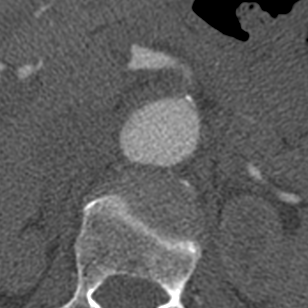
Axial CT angiogram image of the aorta.
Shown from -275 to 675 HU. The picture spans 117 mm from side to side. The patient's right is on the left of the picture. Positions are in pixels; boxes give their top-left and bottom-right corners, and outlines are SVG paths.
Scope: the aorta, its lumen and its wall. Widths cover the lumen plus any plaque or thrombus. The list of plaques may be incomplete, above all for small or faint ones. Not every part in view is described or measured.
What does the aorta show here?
Aorta x1=120 y1=97 x2=199 y2=165: no aneurysm, dissection or stenosis, short axis about 25 mm (oblique cut).